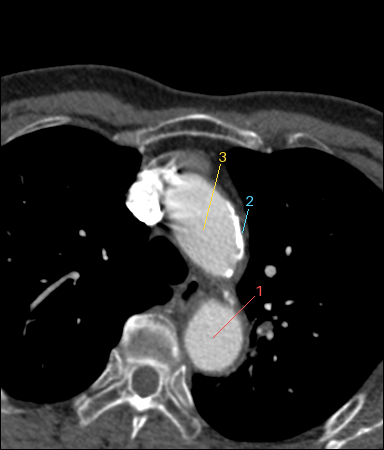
Axial CT angiography image of the upper chest.
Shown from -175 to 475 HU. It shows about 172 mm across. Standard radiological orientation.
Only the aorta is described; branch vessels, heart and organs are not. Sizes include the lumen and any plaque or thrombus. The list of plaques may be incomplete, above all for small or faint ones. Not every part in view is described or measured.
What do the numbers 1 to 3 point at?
1. Patent lumen of the descending thoracic aorta.
2. Wall calcification in the aortic arch.
3. Patent lumen of the aortic arch.
No aneurysm, dissection or stenosis here. Atherosclerosis, with calcified plaque.